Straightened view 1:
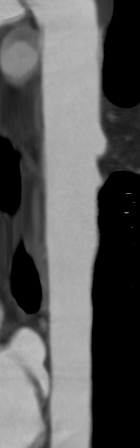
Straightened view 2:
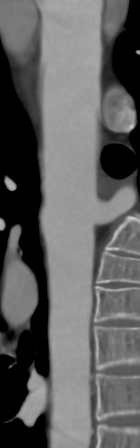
Straightened (curved planar) CT angiogram reformats of the aorta in two planes at right angles.
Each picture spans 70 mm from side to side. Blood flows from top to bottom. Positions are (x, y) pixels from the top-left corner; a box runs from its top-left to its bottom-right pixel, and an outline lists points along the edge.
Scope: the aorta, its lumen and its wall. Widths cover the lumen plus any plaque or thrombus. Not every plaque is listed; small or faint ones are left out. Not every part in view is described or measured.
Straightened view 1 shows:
Aorta from the ascending part to the descending thoracic part outline (26, 0) (93, 0) (99, 32) (98, 122) (105, 138) (105, 147) (95, 160) (100, 184) (95, 190) (96, 245) (90, 267) (89, 286) (90, 388) (87, 447) (51, 447) (50, 401) (53, 370) (50, 344) (45, 123) (40, 42) (43, 29): single lumen, without aneurysm or stenosis, up to about 29 mm wide on this picture.
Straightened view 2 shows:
Aorta from the ascending part to the descending thoracic part outline (36, 0) (102, 2) (95, 194) (106, 204) (108, 216) (105, 222) (94, 224) (92, 228) (88, 323) (91, 433) (88, 447) (51, 447) (51, 294) (48, 251) (41, 222) (45, 203) (42, 15): single lumen, without aneurysm or stenosis, up to about 30 mm wide on this picture.
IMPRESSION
No aneurysm, dissection or stenosis here.